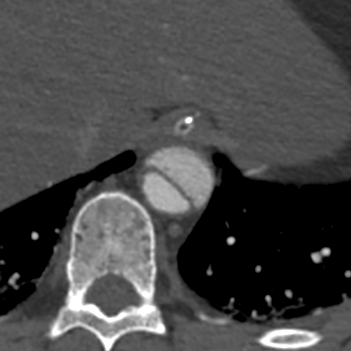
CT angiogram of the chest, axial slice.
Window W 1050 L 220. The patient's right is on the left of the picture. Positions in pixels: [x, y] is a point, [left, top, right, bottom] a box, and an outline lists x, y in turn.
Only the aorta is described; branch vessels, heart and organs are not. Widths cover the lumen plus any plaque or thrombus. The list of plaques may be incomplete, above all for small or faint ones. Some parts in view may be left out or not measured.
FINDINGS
Descending aorta [137, 148, 212, 211]: dissection, with two lumens. True lumen: outline [149, 173, 161, 175, 170, 182, 189, 203, 189, 208, 184, 211, 156, 209, 144, 192, 144, 176], on the right posterior side. False lumen: outline [167, 148, 191, 150, 210, 171, 212, 187, 202, 204, 195, 204, 195, 199, 167, 176, 165, 167, 161, 170, 156, 165, 146, 164, 156, 152], on the left anterior side, about 350 HU. Non-calcified wall material: [140, 180], on the right side.
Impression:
Dissection of the descending aorta.